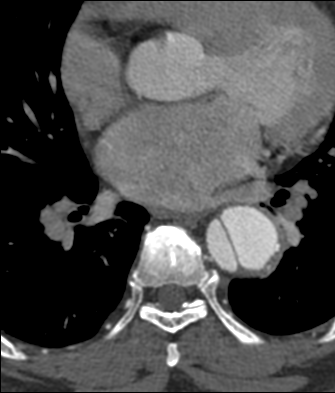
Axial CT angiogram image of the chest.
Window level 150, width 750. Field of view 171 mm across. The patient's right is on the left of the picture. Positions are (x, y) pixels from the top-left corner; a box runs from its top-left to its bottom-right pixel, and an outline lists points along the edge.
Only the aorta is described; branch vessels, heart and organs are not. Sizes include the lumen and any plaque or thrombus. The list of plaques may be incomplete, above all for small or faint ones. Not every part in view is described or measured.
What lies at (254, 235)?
False lumen of the descending aorta.
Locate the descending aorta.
(206, 203)-(279, 271).
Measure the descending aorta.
About 37 mm across.
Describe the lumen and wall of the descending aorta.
True lumen: outline (213, 219) (220, 220) (230, 235) (233, 249) (240, 262) (235, 271) (222, 269) (214, 260) (209, 259) (211, 254) (207, 248) (206, 233), along the right wall, near 310 HU. False lumen: outline (247, 203) (252, 207) (261, 208) (265, 215) (271, 220) (273, 219) (279, 234) (276, 252) (266, 262) (268, 266) (260, 270) (254, 270) (250, 266) (241, 264) (231, 235) (220, 218) (221, 213) (228, 206) (238, 204) (244, 206), on the left anterior side, about 350 HU.
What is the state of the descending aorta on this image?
Dissected, with a true and a false lumen.